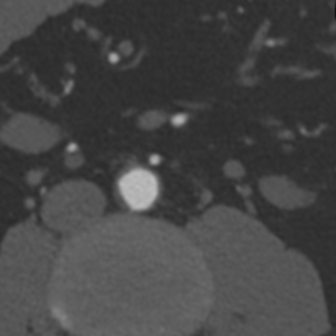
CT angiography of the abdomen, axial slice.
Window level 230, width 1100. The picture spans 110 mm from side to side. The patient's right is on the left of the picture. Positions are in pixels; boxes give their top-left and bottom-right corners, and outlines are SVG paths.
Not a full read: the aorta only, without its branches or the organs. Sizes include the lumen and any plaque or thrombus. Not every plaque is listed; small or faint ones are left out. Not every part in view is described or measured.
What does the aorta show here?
[{"segment": "abdominal aorta", "location": "x1=113 y1=163 x2=163 y2=211", "finding": "not aneurysmal, dissected or narrowed", "size": "measuring 17 by 16 mm", "contrast-filled lumen": "(x=139, y=187)"}]